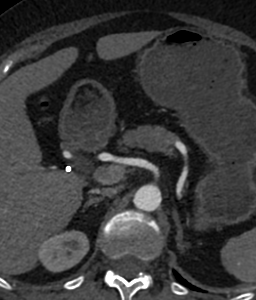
Transverse CT angiogram image through the aorta.
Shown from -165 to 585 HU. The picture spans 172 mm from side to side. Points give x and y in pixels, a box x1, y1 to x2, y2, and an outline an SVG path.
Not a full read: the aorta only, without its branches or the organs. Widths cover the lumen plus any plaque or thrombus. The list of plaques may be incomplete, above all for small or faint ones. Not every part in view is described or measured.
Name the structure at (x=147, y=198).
Contrast-filled lumen of the aorta.
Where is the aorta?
x1=134 y1=185 x2=160 y2=210.
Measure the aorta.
19 x 17 mm.
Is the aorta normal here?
Not aneurysmal, dissected or narrowed.
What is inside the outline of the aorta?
Contrast-filled lumen: near 360 HU.